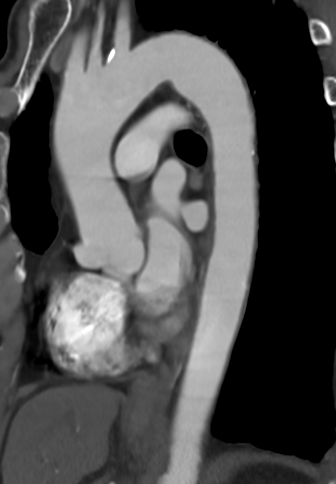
CT angiography, oblique sagittal view along the aortic arch.
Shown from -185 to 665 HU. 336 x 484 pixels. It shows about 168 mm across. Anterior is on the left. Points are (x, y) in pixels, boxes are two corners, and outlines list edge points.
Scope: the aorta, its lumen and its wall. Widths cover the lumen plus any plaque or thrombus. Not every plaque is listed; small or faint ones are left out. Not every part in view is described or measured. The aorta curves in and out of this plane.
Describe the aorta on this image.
Aorta from the ascending part to the diaphragm outline (166, 35) (204, 42) (238, 75) (251, 128) (251, 195) (257, 197) (255, 248) (193, 483) (164, 481) (214, 254) (211, 125) (195, 101) (171, 79) (161, 79) (110, 137) (112, 176) (106, 181) (118, 194) (70, 193) (55, 131) (67, 82) (89, 67) (102, 67) (110, 52) (133, 52): not aneurysmal, dissected or narrowed, up to about 32 mm wide on this picture. Calcified plaque: (112, 53).